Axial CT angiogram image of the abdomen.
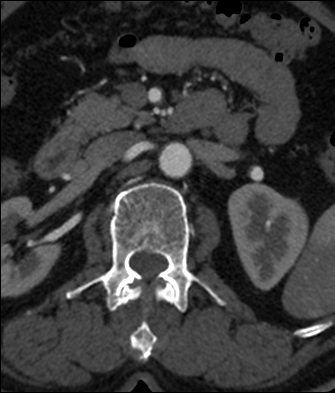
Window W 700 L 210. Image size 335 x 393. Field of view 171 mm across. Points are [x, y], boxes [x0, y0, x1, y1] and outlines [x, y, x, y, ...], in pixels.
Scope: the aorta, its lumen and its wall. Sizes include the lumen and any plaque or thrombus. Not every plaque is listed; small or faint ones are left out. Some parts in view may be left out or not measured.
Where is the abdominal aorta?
[161, 144, 189, 175].
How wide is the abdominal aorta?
About 16 mm across.
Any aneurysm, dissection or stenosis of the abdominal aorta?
No aneurysm, dissection or stenosis.
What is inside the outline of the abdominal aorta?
Patent lumen: near 300 HU.